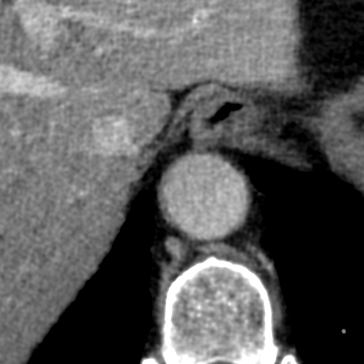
CT of the chest, axial slice.
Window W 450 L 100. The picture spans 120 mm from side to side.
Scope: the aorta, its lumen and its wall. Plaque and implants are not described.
Aortic parts shown: descending thoracic aorta.
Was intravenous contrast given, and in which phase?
Contrast-enhanced, venous phase. Attenuation in the aorta is near 160 HU.
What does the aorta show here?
No significant aortic disease.